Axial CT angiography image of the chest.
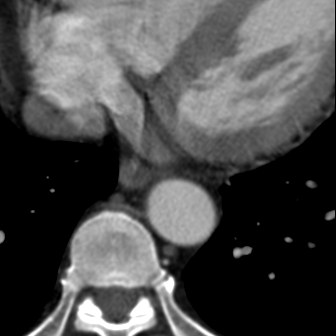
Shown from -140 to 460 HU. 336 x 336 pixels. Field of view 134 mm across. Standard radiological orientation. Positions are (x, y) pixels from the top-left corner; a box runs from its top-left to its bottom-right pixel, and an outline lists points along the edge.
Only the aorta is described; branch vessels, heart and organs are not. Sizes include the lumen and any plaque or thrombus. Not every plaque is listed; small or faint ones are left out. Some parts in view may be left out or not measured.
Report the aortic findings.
Descending aorta (149, 181)-(212, 242): single lumen, without aneurysm or stenosis, measuring 28 by 24 mm. Patent lumen: about 260 HU.